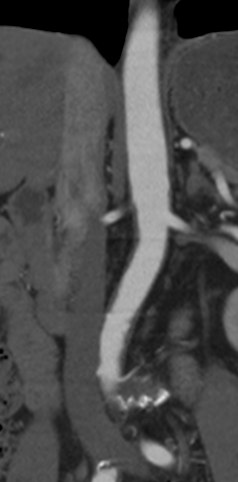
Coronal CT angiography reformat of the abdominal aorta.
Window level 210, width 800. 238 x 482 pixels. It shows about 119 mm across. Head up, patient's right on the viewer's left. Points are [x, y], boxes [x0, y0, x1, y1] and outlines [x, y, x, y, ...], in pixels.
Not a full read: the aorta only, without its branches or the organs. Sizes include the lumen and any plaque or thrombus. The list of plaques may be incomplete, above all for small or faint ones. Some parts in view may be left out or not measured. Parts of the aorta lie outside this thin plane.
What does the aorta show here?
Aorta from the descending thoracic part to the abdominal part outline [149, 11, 157, 20, 158, 100, 173, 224, 166, 229, 158, 270, 125, 331, 118, 356, 120, 380, 104, 388, 97, 372, 101, 359, 96, 344, 139, 244, 124, 99, 142, 49]: not aneurysmal, dissected or narrowed, greatest width here about 20 mm.